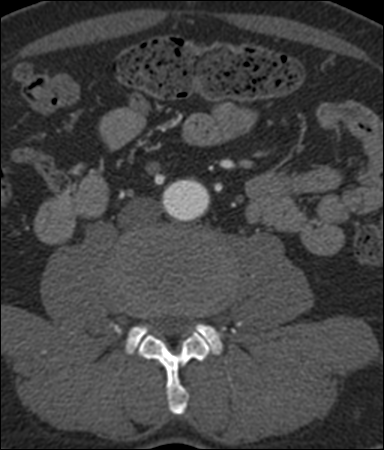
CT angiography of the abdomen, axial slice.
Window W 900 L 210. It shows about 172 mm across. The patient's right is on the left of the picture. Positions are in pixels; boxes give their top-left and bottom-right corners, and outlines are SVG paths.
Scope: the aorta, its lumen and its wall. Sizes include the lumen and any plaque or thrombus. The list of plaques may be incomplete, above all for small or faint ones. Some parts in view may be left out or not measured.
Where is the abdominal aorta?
x1=164 y1=182 x2=207 y2=219.
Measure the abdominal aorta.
Measuring 20 by 17 mm.
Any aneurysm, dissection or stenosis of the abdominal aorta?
No aneurysm, dissection or stenosis.
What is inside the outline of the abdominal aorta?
Contrast-filled lumen: near 350 HU.